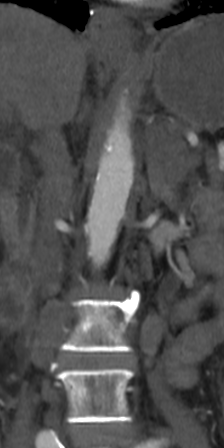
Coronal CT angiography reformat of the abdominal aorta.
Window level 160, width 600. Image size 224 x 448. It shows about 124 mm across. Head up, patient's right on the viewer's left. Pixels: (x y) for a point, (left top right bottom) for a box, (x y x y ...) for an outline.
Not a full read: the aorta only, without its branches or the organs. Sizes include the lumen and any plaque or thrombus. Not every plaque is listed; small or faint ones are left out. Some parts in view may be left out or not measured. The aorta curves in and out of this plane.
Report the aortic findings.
Aorta from the diaphragm to the abdominal part outline (123 87 135 89 129 114 134 126 126 128 132 161 132 188 125 215 117 223 119 230 115 232 104 260 95 262 90 253 91 239 82 228 88 222 94 176 99 171): no aneurysm, dissection or stenosis, up to about 20 mm wide on this picture. Calcified plaque: (109 148).